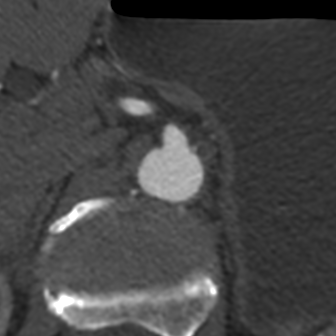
CT angiogram of the aorta, axial slice.
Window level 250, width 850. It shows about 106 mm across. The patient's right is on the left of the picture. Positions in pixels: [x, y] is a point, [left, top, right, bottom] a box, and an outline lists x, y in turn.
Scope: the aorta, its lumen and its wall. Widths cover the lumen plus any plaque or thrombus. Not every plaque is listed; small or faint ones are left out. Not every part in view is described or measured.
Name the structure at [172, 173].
Lumen of the aorta.
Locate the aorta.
[140, 143, 200, 199].
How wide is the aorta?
20 x 18 mm.
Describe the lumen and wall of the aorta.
Lumen: about 390 HU.
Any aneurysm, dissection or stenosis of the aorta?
Not aneurysmal, dissected or narrowed.